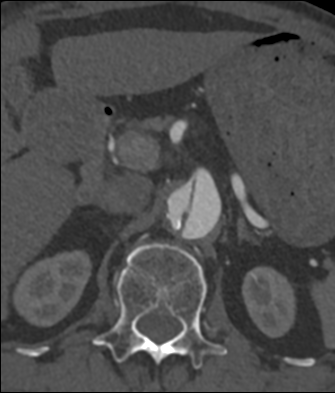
CT angiography of the abdomen, axial slice.
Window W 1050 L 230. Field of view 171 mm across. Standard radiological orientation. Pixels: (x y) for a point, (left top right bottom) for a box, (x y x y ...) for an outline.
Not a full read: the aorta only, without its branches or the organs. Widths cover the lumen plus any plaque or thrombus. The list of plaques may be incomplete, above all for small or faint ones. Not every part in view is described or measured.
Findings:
Abdominal aorta (168 181 220 239): dissected, with a true and a false lumen, 30 x 27 mm. True lumen: (177 200), on the right anterior side. False lumen: outline (201 182 215 188 219 197 220 211 218 219 210 231 201 237 188 239 182 235 182 231 189 216 188 208 194 206 184 203 187 200 190 203 193 200 193 192 198 189), on the left side, near 370 HU. Calcified plaque: (178 225), along the right posterior wall.
Conclusion:
Dissection of the abdominal aorta. Calcified plaque.